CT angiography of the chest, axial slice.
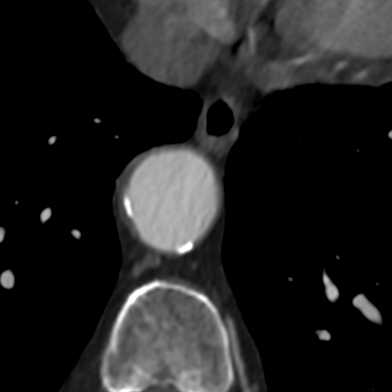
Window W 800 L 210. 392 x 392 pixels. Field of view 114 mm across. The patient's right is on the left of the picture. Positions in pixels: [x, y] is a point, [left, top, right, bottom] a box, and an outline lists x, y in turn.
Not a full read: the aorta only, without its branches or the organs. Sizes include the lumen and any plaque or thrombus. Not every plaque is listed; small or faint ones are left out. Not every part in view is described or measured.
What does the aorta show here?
Descending thoracic aorta [120, 150, 220, 251]: single lumen, without aneurysm or stenosis, diameter about 30 mm. Patent lumen: near 350 HU. Non-calcified wall material: [129, 222], on the right posterior side; outline [216, 209, 220, 210, 220, 220, 215, 232, 198, 244, 197, 237], on the left posterior side. Calcified plaque: [127, 203], on the right side; [188, 246], on the posterior side.